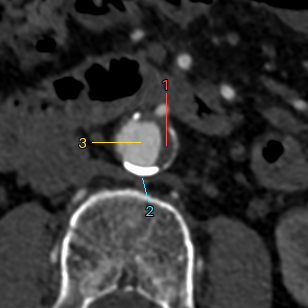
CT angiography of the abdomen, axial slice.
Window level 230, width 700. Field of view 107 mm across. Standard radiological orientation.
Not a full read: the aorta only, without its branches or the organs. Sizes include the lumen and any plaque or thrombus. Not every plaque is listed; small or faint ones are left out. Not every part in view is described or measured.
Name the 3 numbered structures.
1. Non-calcified wall material in the abdominal aorta.
2. Wall calcification in the abdominal aorta.
3. Patent lumen of the abdominal aorta.
Wall thickening (plaque or thrombus) of the abdominal aorta. Calcified plaque.